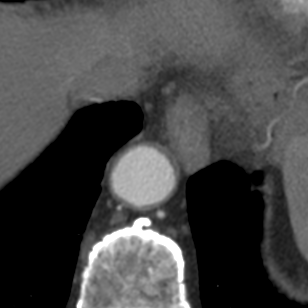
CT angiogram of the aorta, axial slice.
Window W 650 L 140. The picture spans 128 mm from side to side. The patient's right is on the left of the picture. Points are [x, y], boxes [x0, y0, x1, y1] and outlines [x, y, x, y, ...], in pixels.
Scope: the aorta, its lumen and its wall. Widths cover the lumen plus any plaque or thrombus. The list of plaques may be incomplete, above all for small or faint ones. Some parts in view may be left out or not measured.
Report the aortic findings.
Aorta [114, 145, 172, 205]: not aneurysmal, dissected or narrowed, 26 x 24 mm. Lumen: near 270 HU.